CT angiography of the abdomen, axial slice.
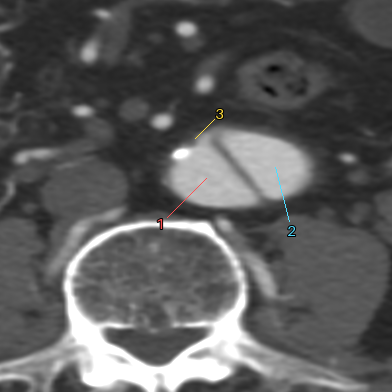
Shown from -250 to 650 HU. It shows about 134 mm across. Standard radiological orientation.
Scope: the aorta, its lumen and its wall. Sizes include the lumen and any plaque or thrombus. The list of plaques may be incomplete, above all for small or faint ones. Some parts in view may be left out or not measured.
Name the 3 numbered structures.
1. True lumen of the abdominal aorta.
2. False lumen of the abdominal aorta.
3. Calcified plaque in the abdominal aorta.
Dissection of the abdominal aorta. Calcified plaque.